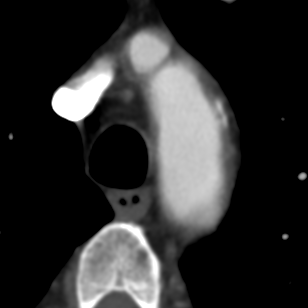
CT angiogram of the upper chest, axial slice.
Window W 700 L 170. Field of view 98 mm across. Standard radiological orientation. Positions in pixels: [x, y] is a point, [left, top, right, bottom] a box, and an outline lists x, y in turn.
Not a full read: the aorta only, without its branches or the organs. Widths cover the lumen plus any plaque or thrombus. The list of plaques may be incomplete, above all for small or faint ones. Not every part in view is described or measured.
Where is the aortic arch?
[120, 26, 232, 233].
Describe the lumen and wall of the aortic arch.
Patent lumen: outline [178, 65, 195, 78, 216, 115, 220, 172, 220, 184, 211, 207, 182, 215, 175, 212, 164, 191, 160, 119, 151, 91, 151, 82, 164, 66], near 360 HU. Non-calcified plaque or thrombus: [178, 55], near 70 HU.
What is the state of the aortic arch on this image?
Single lumen, without aneurysm or stenosis.
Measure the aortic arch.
Seen along its length, about 24 mm in width.